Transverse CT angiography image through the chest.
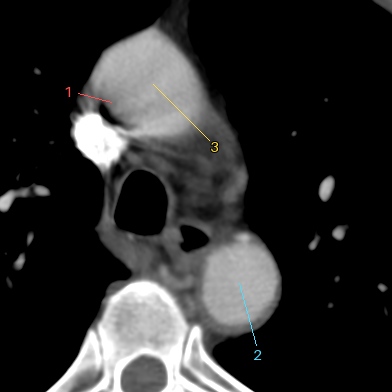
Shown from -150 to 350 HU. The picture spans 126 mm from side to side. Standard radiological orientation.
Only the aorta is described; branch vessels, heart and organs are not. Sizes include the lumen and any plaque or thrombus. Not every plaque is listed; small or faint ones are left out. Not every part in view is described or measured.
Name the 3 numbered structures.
1. Non-calcified wall material in the ascending aorta.
2. Contrast-filled lumen of the descending aorta.
3. Contrast-filled lumen of the ascending aorta.
No aneurysm, dissection or stenosis here. Atherosclerosis, with non-calcified plaque or thrombus.